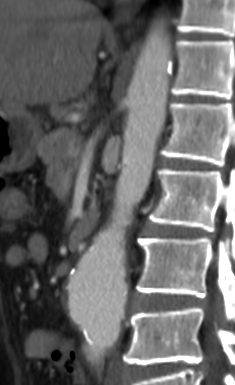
CT angiography of the abdomen, sagittal view.
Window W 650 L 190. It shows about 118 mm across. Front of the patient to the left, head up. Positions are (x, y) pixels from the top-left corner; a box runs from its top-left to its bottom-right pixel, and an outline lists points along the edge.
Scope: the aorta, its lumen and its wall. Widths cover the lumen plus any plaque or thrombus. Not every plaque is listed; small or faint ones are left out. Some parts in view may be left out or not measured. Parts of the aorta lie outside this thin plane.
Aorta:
Aorta from the descending thoracic part to the abdominal part outline (152, 31) (161, 31) (163, 38) (168, 42) (172, 73) (167, 77) (168, 90) (164, 120) (154, 143) (149, 180) (141, 198) (132, 206) (130, 223) (126, 223) (115, 221) (113, 218) (117, 184) (122, 170) (118, 164) (123, 156) (129, 115) (123, 100) (126, 98) (142, 49): no aneurysm, dissection or stenosis, up to about 20 mm wide on this picture. Calcified plaque: (169, 69).
Abdominal aorta (60, 219)-(133, 351): aneurysmal dilatation, up to about 31 mm wide on this picture. Non-calcified plaque or thrombus: (65, 298); outline (128, 224) (131, 225) (132, 232) (129, 234) (130, 245) (125, 247) (124, 230). Calcified plaque: (72, 271); (85, 332).
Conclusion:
Aneurysm of the abdominal aorta. Calcified plaque and non-calcified plaque or thrombus.